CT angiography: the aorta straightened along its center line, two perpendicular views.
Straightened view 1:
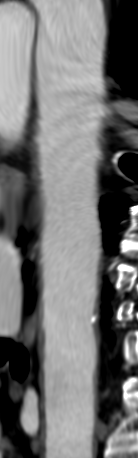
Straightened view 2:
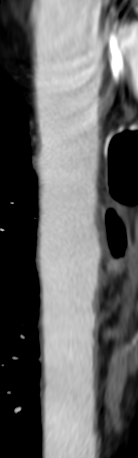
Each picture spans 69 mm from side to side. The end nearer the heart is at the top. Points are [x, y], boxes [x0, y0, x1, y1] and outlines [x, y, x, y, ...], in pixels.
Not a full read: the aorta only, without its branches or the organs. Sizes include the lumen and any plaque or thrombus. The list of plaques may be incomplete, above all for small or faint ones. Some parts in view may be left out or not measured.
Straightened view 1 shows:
Aorta from the ascending part to the descending thoracic part [31, 0, 106, 457]: not aneurysmal, dissected or narrowed, greatest width here about 33 mm. Non-calcified plaque or thrombus: [42, 338]; [95, 329]. Calcified plaque: [93, 319].
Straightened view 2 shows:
Aorta from the ascending part to the descending thoracic part [33, 0, 103, 457]: not aneurysmal, dissected or narrowed, greatest width here about 32 mm. Non-calcified plaque or thrombus: [97, 290]; [100, 272].
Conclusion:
No aneurysm, dissection or stenosis here. Calcified plaque and non-calcified plaque or thrombus.